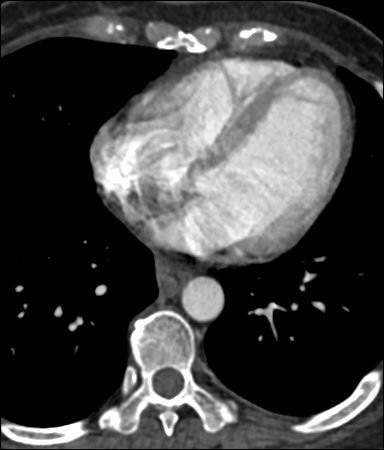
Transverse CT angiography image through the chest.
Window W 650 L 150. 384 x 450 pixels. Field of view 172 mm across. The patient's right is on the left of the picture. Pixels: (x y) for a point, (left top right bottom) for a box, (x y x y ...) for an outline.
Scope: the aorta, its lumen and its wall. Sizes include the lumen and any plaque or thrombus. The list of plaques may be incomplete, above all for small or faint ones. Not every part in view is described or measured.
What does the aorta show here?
Descending aorta: (183 279 222 318)
- finding: normal
- size: measuring 18 by 18 mm